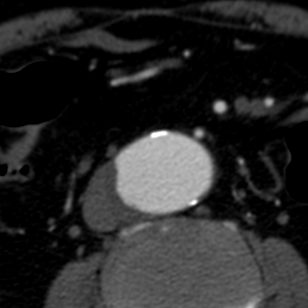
Transverse CT angiogram image through the abdomen.
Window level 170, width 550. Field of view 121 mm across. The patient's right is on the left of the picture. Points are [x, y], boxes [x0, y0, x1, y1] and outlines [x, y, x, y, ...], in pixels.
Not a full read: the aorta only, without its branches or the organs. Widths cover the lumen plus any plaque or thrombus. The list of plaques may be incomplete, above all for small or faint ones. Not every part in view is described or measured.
FINDINGS
Abdominal aorta outline [160, 130, 179, 133, 196, 142, 207, 153, 212, 173, 208, 187, 196, 204, 187, 204, 165, 213, 152, 213, 127, 204, 119, 194, 117, 156, 148, 133]: aneurysmal, short axis about 32 mm (oblique cut). Wall calcification: [154, 135], on the anterior side; [193, 202], on the left posterior side.
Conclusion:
Aneurysm of the abdominal aorta. Calcified plaque.